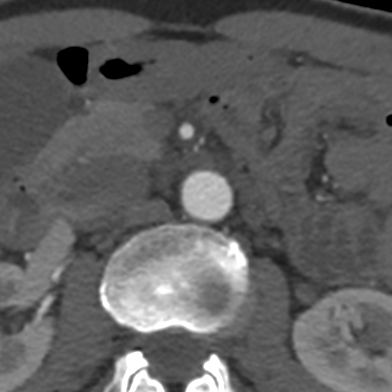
CT angiography of the abdomen, axial slice.
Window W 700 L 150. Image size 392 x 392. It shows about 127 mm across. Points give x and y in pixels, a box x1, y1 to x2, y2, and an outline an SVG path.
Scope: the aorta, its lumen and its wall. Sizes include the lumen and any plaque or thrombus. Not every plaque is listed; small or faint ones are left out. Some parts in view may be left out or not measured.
Aorta:
Abdominal aorta x1=184 y1=172 x2=229 y2=217: unremarkable, diameter about 15 mm. Lumen: near 300 HU.
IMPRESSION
Normal aorta here.